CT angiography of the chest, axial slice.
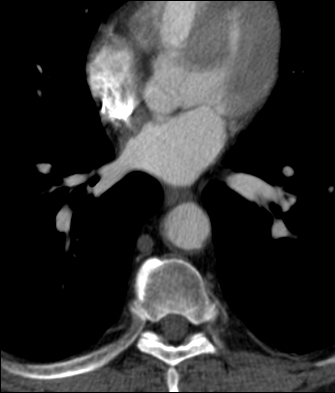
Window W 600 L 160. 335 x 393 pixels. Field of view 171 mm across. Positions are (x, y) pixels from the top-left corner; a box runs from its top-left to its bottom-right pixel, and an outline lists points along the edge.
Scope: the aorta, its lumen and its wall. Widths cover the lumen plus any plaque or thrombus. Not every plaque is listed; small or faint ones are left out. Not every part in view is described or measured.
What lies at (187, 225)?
Contrast-filled lumen of the descending thoracic aorta.
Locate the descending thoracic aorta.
(162, 203)-(207, 253).
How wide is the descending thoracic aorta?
Diameter about 25 mm.
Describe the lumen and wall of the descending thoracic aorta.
Contrast-filled lumen: (187, 225), near 220 HU. Non-calcified wall material: (164, 230), on the right side; outline (166, 236) (184, 249) (197, 249) (204, 239) (206, 243) (198, 252) (185, 253) (170, 248) (165, 240), along the posterior wall.
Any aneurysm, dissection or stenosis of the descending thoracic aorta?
Not aneurysmal, dissected or narrowed.